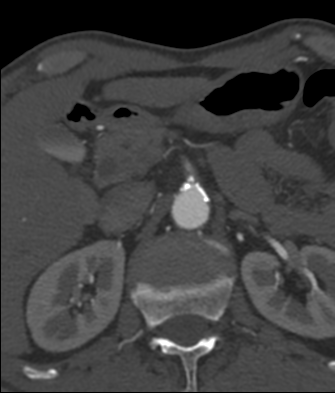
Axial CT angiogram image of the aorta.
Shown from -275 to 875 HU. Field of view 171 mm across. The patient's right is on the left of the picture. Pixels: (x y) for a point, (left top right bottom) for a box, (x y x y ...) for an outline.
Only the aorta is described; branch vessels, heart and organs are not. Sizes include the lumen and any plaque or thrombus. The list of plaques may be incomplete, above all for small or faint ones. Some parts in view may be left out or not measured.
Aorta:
Aorta (172 178 210 228): no aneurysm, dissection or stenosis, about 19 mm wide, cut at a slant. Lumen: (189 211), on the posterior side. Wall calcification: (187 186), along the anterior wall.
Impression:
No aneurysm, dissection or stenosis here. Aortic wall calcification.